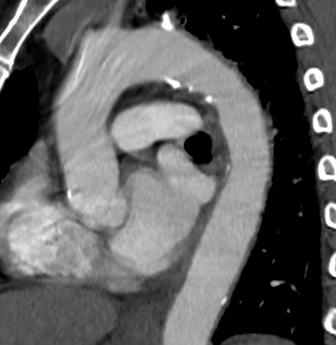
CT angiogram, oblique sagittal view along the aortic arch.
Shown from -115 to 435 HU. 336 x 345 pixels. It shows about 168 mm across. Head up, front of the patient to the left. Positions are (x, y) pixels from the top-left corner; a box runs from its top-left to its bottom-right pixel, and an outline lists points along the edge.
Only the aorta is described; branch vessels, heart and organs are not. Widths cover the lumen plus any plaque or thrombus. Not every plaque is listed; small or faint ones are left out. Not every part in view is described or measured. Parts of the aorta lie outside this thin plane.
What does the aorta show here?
Aorta from the ascending part to the descending thoracic part outline (113, 22) (119, 31) (164, 24) (166, 31) (193, 41) (234, 72) (263, 121) (268, 171) (251, 245) (206, 344) (162, 344) (169, 312) (227, 182) (230, 149) (217, 106) (200, 90) (140, 78) (122, 88) (108, 109) (103, 127) (112, 153) (60, 153) (58, 99) (83, 40): no aneurysm, dissection or stenosis, up to about 30 mm wide on this picture. Wall calcification: (175, 84); (209, 98).